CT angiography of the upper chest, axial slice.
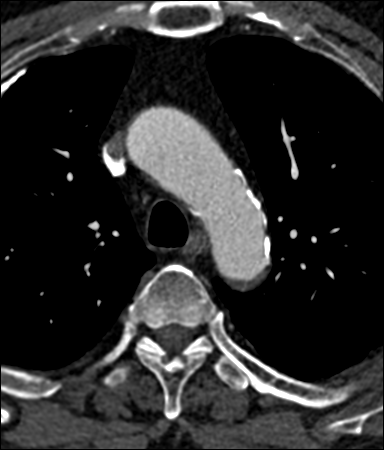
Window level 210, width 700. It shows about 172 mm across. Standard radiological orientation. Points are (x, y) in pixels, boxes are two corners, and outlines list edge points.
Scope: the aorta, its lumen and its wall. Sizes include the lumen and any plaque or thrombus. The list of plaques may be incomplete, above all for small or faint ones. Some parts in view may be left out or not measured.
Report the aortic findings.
Aortic arch: outline (150, 108) (173, 108) (193, 119) (230, 164) (240, 169) (263, 210) (266, 218) (263, 231) (269, 239) (269, 261) (252, 278) (225, 275) (213, 254) (213, 243) (203, 220) (189, 209) (183, 198) (162, 186) (129, 155) (126, 144) (129, 128)
- finding: no aneurysm, dissection or stenosis
- size: cut lengthwise, about 31 mm wide
- contrast-filled lumen: about 310 HU
- calcified plaque: (197, 213); (238, 171); (256, 202); (264, 221); (267, 245)